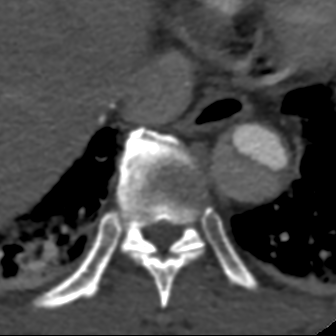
Transverse CT angiogram image through the chest.
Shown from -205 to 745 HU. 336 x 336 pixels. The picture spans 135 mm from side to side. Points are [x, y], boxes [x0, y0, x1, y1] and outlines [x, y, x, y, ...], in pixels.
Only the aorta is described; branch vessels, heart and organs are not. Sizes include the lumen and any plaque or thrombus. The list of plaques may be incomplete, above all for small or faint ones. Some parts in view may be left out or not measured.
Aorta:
Descending aorta [210, 120, 294, 201]: dissection, 34 x 33 mm. True lumen: [259, 144], on the left anterior side. False lumen: [238, 182], along the right posterior wall, near 160 HU. Non-calcified plaque or thrombus: [285, 140], on the left anterior side.
Summary:
Dissection of the descending aorta.